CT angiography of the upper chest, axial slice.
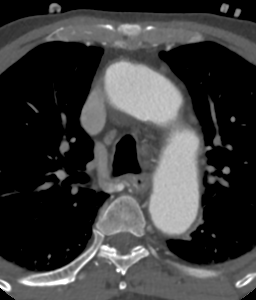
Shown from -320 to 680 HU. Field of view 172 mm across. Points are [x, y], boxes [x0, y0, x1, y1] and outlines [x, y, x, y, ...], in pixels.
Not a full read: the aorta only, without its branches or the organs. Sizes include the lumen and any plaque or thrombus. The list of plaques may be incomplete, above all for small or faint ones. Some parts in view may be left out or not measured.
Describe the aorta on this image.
Aortic arch: outline [122, 59, 146, 66, 162, 75, 177, 89, 181, 96, 181, 104, 173, 124, 191, 130, 198, 138, 196, 155, 198, 207, 194, 220, 182, 233, 163, 232, 154, 224, 149, 211, 153, 174, 172, 126, 138, 119, 114, 107, 105, 94, 106, 70]
- finding: single lumen, without dissection or stenosis; this cut does not show the true width
- size: cut lengthwise, about 34 mm wide
- patent lumen: about 410 HU